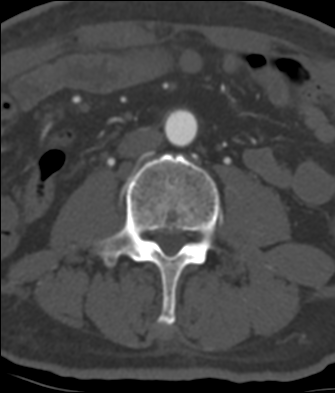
CT angiography of the abdomen, axial slice.
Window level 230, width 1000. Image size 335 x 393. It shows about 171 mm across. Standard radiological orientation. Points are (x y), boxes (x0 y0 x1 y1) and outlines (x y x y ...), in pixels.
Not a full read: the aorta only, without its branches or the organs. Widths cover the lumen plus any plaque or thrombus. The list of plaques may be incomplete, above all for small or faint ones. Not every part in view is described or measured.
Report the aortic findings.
Abdominal aorta (165 111 195 144): single lumen, without aneurysm or stenosis, about 17 mm across.